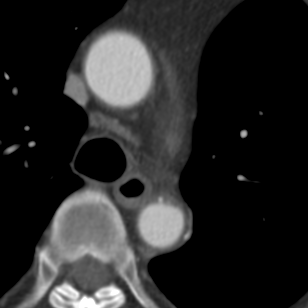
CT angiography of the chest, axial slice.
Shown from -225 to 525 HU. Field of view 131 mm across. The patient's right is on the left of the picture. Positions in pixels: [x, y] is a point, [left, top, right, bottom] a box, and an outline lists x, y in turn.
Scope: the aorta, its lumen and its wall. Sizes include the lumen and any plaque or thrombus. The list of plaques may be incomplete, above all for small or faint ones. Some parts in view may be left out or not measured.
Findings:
Ascending aorta [84, 32, 152, 106]: not aneurysmal, dissected or narrowed, 32 x 29 mm.
Descending aorta [138, 200, 184, 248]: no aneurysm, dissection or stenosis, diameter about 20 mm.
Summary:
No aneurysm, dissection or stenosis here.